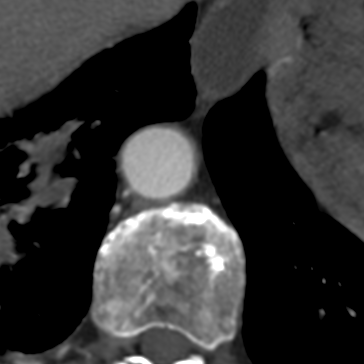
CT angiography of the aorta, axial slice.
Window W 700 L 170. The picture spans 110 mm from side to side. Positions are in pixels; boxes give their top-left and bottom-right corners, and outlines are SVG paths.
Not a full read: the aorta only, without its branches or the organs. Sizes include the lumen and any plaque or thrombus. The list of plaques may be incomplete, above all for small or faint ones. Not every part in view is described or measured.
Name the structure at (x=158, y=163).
Patent lumen of the aorta.
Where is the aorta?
x1=122 y1=126 x2=195 y2=199.
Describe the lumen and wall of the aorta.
Patent lumen: near 290 HU.
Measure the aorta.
22 x 22 mm.
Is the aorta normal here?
Not aneurysmal, dissected or narrowed.